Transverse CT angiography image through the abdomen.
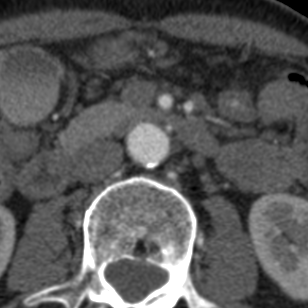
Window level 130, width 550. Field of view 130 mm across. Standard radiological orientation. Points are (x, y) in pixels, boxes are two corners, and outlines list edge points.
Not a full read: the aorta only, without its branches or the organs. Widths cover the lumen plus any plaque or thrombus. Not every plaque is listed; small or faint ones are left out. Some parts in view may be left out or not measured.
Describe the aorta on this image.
Abdominal aorta (129, 123)-(167, 168): no aneurysm, dissection or stenosis, measuring 20 by 16 mm. Lumen: about 250 HU. Wall calcification: (150, 165), along the posterior wall.